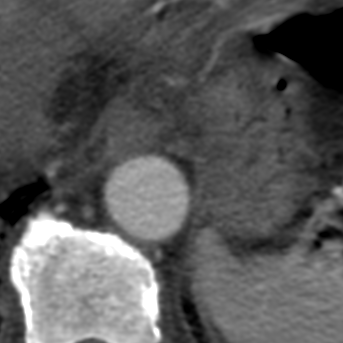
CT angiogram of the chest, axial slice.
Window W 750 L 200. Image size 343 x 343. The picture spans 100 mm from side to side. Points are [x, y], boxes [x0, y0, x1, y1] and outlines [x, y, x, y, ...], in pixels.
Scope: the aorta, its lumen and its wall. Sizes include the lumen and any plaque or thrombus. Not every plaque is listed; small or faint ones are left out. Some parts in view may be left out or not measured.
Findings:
Descending aorta [105, 157, 187, 238]: no aneurysm, dissection or stenosis, 25 x 23 mm. Patent lumen: near 280 HU.
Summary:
No aneurysm, dissection or stenosis here.